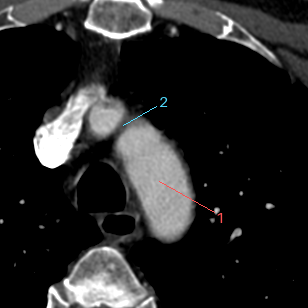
CT angiogram of the upper chest, axial slice.
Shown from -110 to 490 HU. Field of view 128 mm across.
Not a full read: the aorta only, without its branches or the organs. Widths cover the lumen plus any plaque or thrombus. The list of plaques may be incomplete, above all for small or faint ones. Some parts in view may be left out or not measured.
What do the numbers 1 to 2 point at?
1. Lumen of the aortic arch.
2. Non-calcified wall material in the aortic arch.
No aneurysm, dissection or stenosis here. Atherosclerosis, with non-calcified plaque or thrombus.